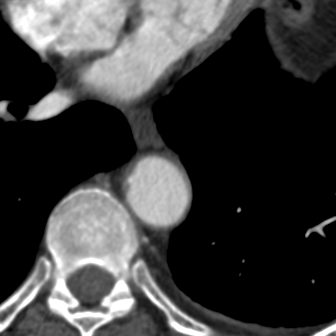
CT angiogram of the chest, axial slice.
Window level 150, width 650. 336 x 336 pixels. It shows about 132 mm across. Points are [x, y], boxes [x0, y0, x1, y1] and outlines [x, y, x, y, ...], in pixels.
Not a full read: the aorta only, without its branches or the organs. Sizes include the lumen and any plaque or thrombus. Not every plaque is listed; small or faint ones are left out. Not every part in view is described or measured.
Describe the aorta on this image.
[{"segment": "descending aorta", "location": "[123, 150, 190, 227]", "finding": "not aneurysmal, dissected or narrowed", "size": "about 29 mm across", "lumen": "[158, 194], about 310 HU", "non-calcified wall material": "[165, 155], along the anterior wall, about 40 HU"}]